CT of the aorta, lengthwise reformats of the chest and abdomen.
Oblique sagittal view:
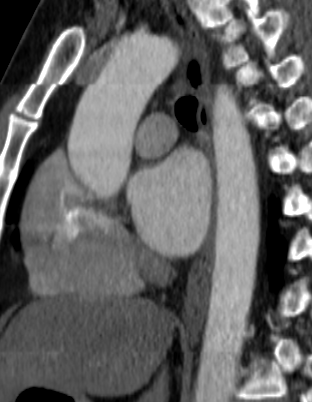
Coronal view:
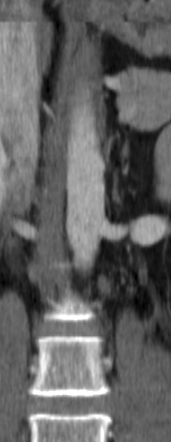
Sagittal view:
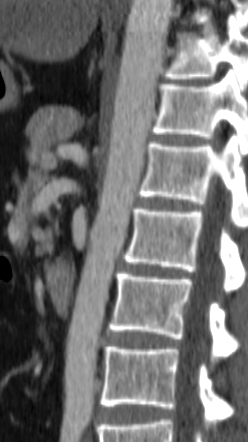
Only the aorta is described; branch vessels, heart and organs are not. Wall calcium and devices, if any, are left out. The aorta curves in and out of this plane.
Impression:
This is an arterial-phase CT angiogram. The aortic blood measures about 220 HU. Normal aorta of an adult under 30.